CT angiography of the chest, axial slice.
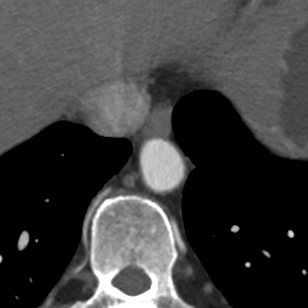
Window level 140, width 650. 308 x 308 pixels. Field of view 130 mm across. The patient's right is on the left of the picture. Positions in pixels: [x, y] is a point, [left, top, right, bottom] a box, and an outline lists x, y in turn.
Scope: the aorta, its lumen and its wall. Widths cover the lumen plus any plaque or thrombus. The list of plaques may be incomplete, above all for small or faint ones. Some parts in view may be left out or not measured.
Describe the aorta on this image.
Descending thoracic aorta [140, 139, 182, 191]: not aneurysmal, dissected or narrowed, short axis about 18 mm (oblique cut).